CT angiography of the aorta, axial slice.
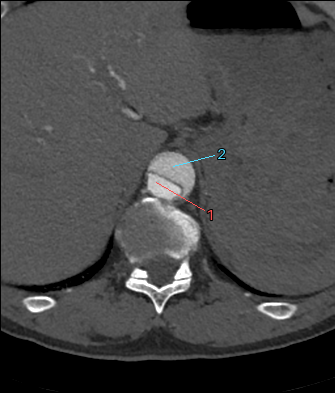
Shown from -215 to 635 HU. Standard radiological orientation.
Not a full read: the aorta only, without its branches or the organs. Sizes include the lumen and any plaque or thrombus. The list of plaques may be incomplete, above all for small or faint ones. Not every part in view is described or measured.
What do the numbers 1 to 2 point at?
1. True lumen of the aorta.
2. False lumen of the aorta.
Dissection of the aorta.